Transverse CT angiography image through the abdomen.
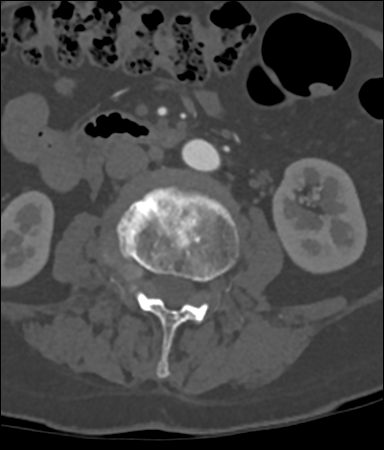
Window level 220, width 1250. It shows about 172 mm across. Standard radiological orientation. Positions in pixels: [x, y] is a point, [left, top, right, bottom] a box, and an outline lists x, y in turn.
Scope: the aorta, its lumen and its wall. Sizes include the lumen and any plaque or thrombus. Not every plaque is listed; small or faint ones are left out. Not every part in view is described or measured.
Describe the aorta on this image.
Abdominal aorta [183, 141, 218, 168]: no aneurysm, dissection or stenosis, about 12 mm wide, cut at a slant. Patent lumen: near 480 HU.